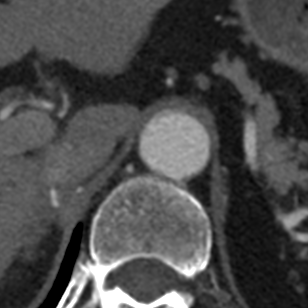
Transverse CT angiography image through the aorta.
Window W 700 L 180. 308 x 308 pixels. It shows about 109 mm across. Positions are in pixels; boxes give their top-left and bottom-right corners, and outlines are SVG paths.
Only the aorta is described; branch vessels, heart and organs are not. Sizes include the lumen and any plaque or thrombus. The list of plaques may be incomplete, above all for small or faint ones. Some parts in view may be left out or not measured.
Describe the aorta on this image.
Aorta x1=141 y1=114 x2=208 y2=176: no aneurysm, dissection or stenosis, 24 x 22 mm.